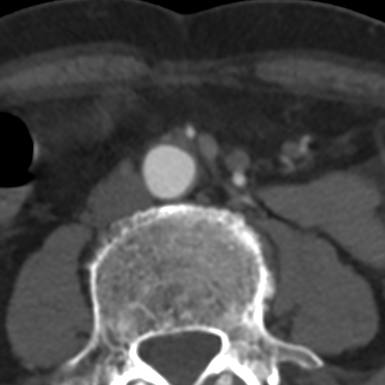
Axial CT angiogram image of the abdomen.
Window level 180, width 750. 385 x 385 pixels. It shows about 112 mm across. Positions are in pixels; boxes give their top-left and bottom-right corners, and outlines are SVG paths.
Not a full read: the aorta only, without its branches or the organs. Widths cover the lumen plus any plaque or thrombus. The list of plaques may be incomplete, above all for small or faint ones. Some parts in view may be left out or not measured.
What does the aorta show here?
[{"segment": "abdominal aorta", "location": "outline M157 147L180 149L194 163L192 180L175 197H159L147 187L145 159Z", "finding": "no aneurysm, dissection or stenosis", "size": "diameter about 15 mm"}]